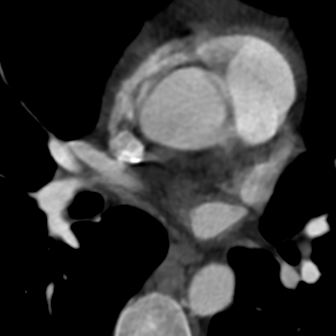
CT angiogram of the chest, axial slice.
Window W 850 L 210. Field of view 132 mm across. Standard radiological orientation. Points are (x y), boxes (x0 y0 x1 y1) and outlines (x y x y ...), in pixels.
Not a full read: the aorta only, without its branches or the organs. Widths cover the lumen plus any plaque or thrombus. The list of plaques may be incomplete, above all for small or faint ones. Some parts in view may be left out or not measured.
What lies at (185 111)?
Patent lumen of the ascending aorta.
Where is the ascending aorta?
(142 70 225 148).
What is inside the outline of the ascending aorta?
Patent lumen: about 320 HU.
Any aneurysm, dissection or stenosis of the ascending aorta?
No aneurysm, dissection or stenosis.
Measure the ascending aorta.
33 x 31 mm.
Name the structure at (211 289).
Patent lumen of the descending aorta.
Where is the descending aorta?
(190 265 231 312).
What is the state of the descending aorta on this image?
Normal.
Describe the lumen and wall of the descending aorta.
Patent lumen: near 310 HU.
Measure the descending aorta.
Short axis about 16 mm (oblique cut).